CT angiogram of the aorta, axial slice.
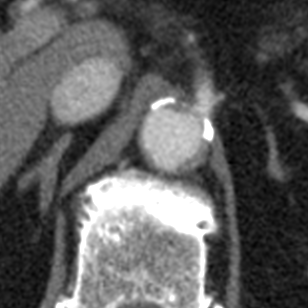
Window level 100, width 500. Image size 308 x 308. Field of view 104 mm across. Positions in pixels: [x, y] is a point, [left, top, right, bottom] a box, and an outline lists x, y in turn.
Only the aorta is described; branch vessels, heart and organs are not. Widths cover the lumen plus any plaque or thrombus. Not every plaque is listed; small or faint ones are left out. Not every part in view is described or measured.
FINDINGS
Aorta [143, 96, 213, 167]: no aneurysm, dissection or stenosis, 24 x 22 mm. Lumen: outline [160, 108, 200, 119, 202, 132, 198, 148, 173, 167, 159, 165, 143, 139, 147, 117]. Calcified plaque: [155, 105], along the right anterior wall; [208, 129], on the left side.
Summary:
No aneurysm, dissection or stenosis here. Calcified plaque.